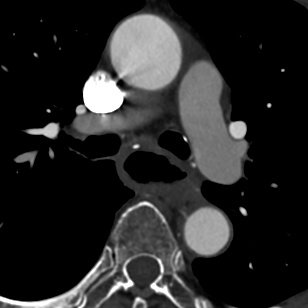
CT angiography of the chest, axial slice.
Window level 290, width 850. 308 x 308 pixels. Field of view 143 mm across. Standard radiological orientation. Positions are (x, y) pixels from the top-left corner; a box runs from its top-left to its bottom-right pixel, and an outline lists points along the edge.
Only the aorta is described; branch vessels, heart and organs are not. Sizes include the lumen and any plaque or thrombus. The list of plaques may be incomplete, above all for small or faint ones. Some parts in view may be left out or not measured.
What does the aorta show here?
Ascending aorta (112, 15)-(180, 88): not aneurysmal, dissected or narrowed, about 33 mm across.
Descending thoracic aorta (185, 209)-(228, 253): single lumen, without aneurysm or stenosis, 21 x 20 mm.